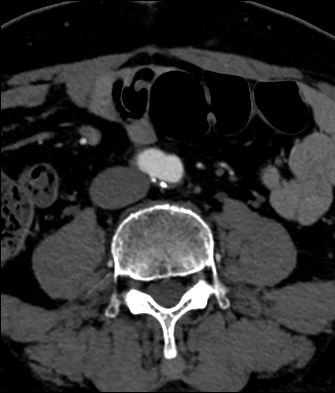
Axial CT angiography image of the abdomen.
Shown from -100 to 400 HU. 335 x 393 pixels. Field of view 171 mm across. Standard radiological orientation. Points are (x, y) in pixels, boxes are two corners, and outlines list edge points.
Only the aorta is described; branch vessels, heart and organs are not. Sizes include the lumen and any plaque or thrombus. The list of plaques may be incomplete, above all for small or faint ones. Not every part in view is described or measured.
FINDINGS
Abdominal aorta (169, 174): no dissection or stenosis seen.
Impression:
No dissection or stenosis here. Atherosclerosis, with calcified plaque and non-calcified plaque or thrombus.